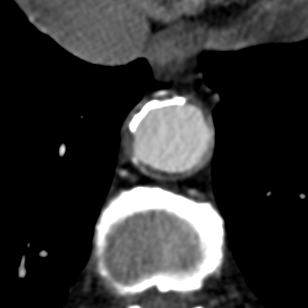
CT angiogram of the aorta, axial slice.
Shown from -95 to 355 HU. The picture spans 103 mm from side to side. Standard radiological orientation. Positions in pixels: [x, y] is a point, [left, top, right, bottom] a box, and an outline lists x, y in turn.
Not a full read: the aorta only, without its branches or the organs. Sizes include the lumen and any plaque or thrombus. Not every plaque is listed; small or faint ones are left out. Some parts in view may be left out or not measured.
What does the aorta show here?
Aorta [123, 90, 213, 176]: mild dilatation, measuring 30 by 29 mm. Patent lumen: outline [186, 104, 201, 111, 211, 131, 201, 159, 182, 172, 160, 170, 138, 159, 135, 133, 141, 121, 154, 110, 172, 106, 182, 108]. Non-calcified wall material: [129, 139], on the right side; [194, 101], on the left anterior side. Wall calcification: [152, 104], along the right anterior wall.